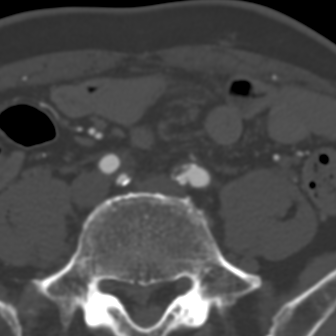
Axial CT angiogram image of the lower abdomen.
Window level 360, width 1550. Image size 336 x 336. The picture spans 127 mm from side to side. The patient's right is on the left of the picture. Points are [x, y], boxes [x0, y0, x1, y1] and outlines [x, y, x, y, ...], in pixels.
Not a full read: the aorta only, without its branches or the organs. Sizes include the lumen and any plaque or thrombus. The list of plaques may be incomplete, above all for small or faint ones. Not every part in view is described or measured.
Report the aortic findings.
Right iliac artery outline [106, 154, 114, 154, 118, 158, 118, 168, 114, 172, 103, 172, 99, 168, 99, 161]: single lumen, without aneurysm or stenosis, about 7 mm wide, cut at a slant.
Left iliac artery outline [186, 161, 195, 161, 208, 172, 208, 182, 203, 187, 179, 183, 173, 177, 173, 170]: not aneurysmal, dissected or narrowed, short axis about 10 mm (oblique cut). Patent lumen: [197, 176].